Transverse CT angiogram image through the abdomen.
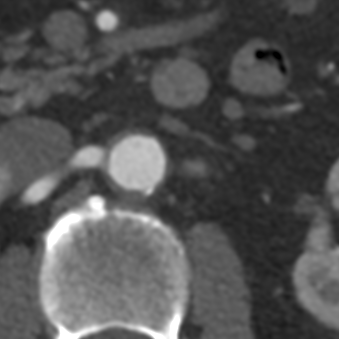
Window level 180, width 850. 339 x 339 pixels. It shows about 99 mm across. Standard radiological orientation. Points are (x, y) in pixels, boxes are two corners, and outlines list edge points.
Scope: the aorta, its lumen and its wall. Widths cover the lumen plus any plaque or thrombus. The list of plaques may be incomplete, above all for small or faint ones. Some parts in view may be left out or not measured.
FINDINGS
Abdominal aorta (108, 136)-(165, 193): no aneurysm, dissection or stenosis, measuring 17 by 17 mm. Patent lumen: about 380 HU.
Conclusion:
No aneurysm, dissection or stenosis here.